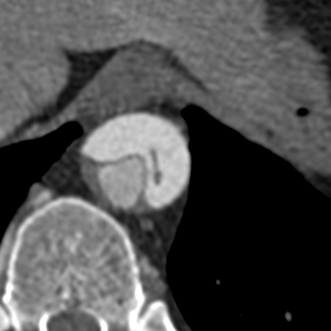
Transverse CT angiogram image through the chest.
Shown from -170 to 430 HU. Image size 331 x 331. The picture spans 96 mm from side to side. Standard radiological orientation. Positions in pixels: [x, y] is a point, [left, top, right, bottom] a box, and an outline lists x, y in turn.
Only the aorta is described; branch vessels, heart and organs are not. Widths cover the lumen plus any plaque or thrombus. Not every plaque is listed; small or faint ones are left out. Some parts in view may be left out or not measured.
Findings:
Descending aorta [85, 113, 187, 206]: dissection, 31 x 27 mm. True lumen: [117, 185], on the right posterior side, near 200 HU. False lumen: [132, 134], along the anterior wall, near 290 HU. Non-calcified plaque or thrombus: outline [87, 156, 104, 163, 98, 168, 98, 189, 87, 176], on the right side.
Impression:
Dissection of the descending aorta.